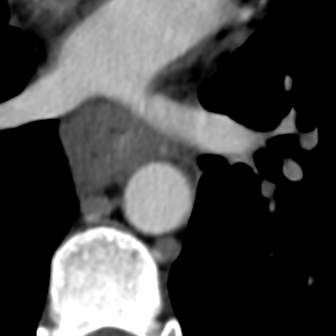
Transverse CT angiogram image through the chest.
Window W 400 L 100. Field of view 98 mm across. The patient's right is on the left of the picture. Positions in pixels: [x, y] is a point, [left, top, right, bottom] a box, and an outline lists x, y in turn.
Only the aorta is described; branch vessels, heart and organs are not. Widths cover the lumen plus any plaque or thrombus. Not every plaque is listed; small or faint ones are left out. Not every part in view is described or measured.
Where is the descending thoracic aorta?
[127, 165, 188, 230].
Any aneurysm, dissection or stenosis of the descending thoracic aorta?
Not aneurysmal, dissected or narrowed.
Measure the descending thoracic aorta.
20 x 18 mm.
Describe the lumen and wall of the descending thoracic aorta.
Lumen: about 180 HU.